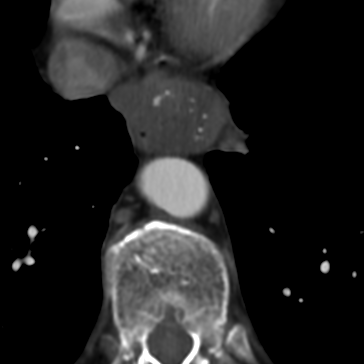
Transverse CT angiography image through the chest.
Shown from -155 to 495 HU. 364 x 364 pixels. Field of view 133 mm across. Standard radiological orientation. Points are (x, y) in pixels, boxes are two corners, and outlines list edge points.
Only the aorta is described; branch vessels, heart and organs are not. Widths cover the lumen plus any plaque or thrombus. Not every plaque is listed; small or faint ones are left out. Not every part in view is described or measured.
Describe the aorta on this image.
Descending aorta (143, 159)-(204, 215): single lumen, without aneurysm or stenosis, short axis about 19 mm (oblique cut).